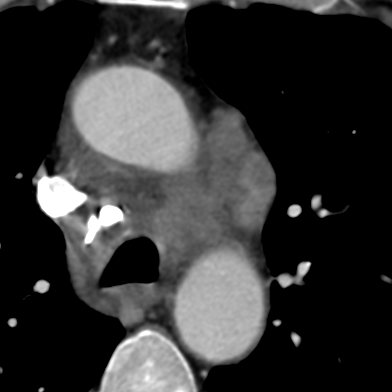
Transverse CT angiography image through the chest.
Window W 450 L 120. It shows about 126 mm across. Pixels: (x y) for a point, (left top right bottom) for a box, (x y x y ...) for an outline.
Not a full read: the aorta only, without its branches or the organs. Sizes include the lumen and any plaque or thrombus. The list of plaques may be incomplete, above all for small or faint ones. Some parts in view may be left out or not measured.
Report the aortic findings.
Ascending aorta (75 67 192 170): single lumen, without aneurysm or stenosis, short axis about 30 mm (oblique cut). Lumen: near 220 HU.
Descending thoracic aorta (177 252 261 359): not aneurysmal, dissected or narrowed, about 27 mm wide, cut at a slant. Lumen: near 210 HU.